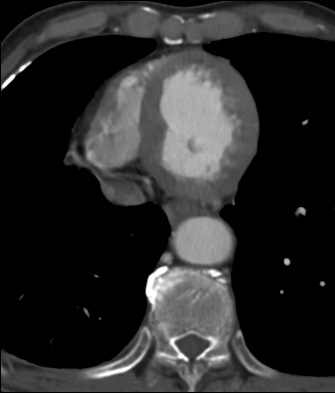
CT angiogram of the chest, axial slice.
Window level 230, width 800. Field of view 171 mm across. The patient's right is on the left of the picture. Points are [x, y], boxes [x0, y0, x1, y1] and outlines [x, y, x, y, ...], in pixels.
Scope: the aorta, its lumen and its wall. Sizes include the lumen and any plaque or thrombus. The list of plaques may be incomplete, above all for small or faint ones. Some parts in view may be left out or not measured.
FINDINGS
Descending aorta [172, 216, 235, 265]: single lumen, without aneurysm or stenosis, short axis about 25 mm (oblique cut). Contrast-filled lumen: near 320 HU.
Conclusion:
No aneurysm, dissection or stenosis here.